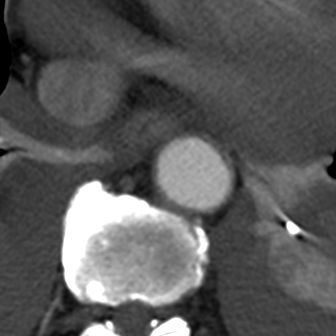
Axial CT angiogram image of the aorta.
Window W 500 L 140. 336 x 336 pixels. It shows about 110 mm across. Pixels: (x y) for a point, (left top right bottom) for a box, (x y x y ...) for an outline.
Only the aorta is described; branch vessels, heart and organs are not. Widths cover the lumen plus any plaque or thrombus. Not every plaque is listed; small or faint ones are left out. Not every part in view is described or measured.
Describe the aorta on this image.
Aorta: (159 139 229 209)
- finding: single lumen, without aneurysm or stenosis
- size: 25 x 21 mm